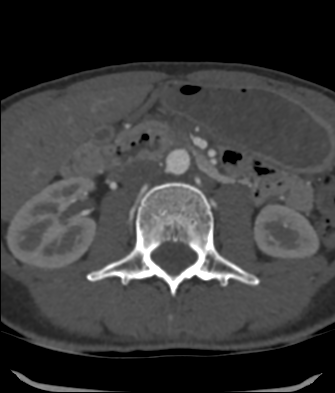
Axial CT angiogram image of the abdomen.
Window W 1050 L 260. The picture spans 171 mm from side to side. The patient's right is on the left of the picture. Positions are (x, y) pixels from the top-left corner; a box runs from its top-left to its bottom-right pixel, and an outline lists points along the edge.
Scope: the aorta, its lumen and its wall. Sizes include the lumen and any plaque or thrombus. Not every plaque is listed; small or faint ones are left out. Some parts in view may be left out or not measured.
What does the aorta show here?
Abdominal aorta (166, 149)-(189, 173): unremarkable, 13 x 12 mm. Patent lumen: about 380 HU.